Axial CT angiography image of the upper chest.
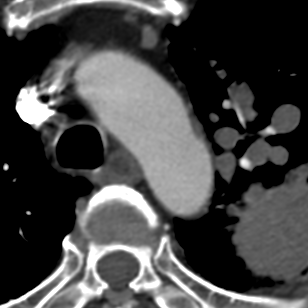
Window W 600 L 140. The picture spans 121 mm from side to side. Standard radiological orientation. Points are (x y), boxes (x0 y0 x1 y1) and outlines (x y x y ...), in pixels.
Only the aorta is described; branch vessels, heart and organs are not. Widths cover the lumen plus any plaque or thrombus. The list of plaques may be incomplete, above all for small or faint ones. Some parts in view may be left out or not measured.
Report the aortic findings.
Aortic arch outline (102 54 119 54 143 66 179 100 189 133 203 147 210 167 206 195 195 207 177 212 161 199 139 157 101 121 93 100 79 90 78 71 81 66 92 57): not aneurysmal, dissected or narrowed, seen along its length, about 27 mm in width.